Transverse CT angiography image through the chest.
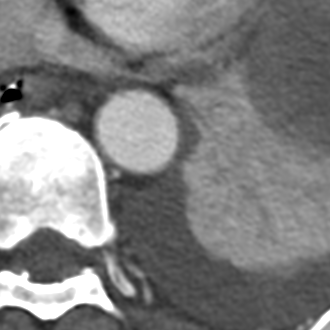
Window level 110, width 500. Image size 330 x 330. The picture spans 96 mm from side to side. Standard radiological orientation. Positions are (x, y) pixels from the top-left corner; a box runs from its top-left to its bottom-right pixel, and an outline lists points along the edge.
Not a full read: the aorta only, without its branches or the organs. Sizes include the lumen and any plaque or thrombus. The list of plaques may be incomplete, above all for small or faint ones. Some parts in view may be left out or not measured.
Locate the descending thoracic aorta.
Outline (125, 92) (151, 94) (175, 118) (175, 150) (156, 169) (137, 171) (124, 167) (98, 139) (100, 111) (117, 94).
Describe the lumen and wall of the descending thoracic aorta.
Patent lumen: near 230 HU.
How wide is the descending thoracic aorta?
Diameter about 23 mm.
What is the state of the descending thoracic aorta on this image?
Not aneurysmal, dissected or narrowed.